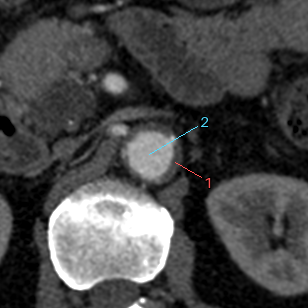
Axial CT angiogram image of the abdomen.
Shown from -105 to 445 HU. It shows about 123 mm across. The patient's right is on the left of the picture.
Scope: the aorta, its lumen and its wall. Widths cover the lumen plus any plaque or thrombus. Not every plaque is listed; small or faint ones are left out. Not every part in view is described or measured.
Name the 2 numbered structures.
1. Non-calcified plaque or thrombus in the abdominal aorta.
2. Lumen of the abdominal aorta.
No aneurysm, dissection or stenosis here. Non-calcified plaque or thrombus.